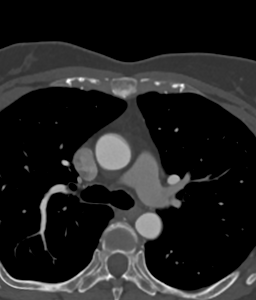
CT angiogram of the chest, axial slice.
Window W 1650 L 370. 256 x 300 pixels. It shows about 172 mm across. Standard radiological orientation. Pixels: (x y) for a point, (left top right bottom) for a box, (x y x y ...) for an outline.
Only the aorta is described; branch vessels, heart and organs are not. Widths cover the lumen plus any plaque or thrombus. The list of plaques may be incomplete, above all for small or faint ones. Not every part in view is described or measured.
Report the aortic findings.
Ascending aorta (95 134 130 169): unremarkable, about 24 mm across. Patent lumen: about 620 HU.
Descending aorta (135 213 160 238): unremarkable, about 18 mm across.